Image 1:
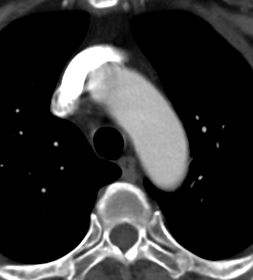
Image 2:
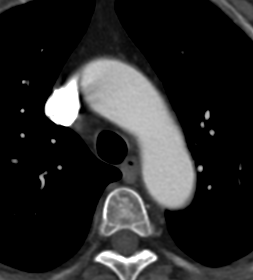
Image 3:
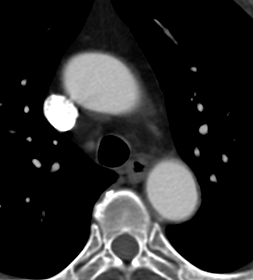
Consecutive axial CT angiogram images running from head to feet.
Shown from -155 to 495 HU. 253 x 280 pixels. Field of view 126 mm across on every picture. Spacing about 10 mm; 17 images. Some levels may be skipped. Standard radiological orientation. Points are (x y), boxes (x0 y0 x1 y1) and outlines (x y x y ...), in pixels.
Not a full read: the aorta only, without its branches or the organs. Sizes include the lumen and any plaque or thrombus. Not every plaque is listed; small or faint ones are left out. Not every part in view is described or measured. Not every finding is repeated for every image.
Image 3. Ascending aorta (66 54 136 112): no aneurysm, dissection or stenosis, short axis about 27 mm (oblique cut). Descending thoracic aorta (148 163 195 218): no aneurysm, dissection or stenosis, short axis about 24 mm (oblique cut).
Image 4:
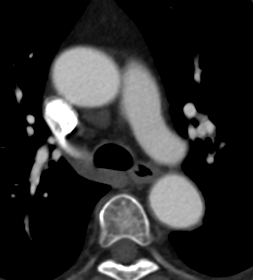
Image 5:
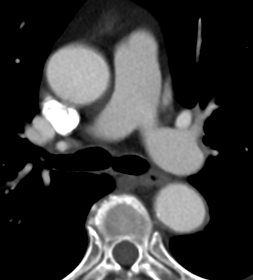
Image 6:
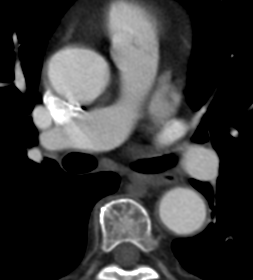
Image 5. Ascending aorta (47 49 107 103): single lumen, without aneurysm or stenosis, short axis about 27 mm (oblique cut). Descending thoracic aorta (156 184 204 230): no aneurysm, dissection or stenosis, 25 x 22 mm.
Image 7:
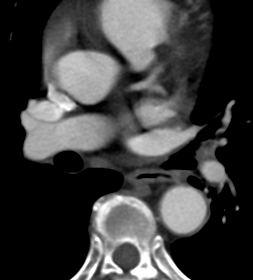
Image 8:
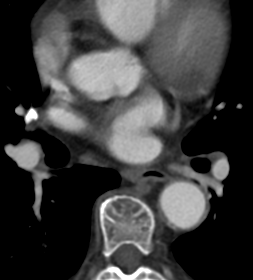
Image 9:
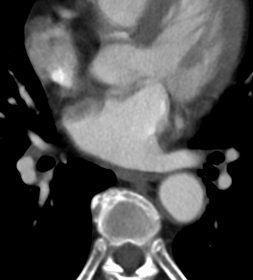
Image 9. Descending thoracic aorta (160 175 201 220): not aneurysmal, dissected or narrowed, 23 x 21 mm.
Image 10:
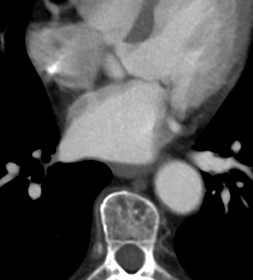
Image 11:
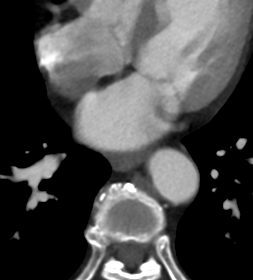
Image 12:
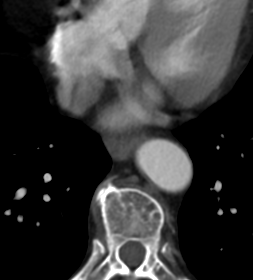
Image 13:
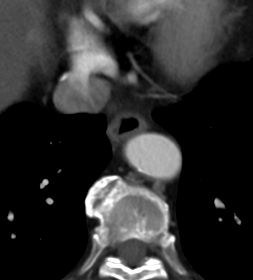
Image 12. Descending thoracic aorta (139 141 189 189): no aneurysm, dissection or stenosis, short axis about 21 mm (oblique cut).
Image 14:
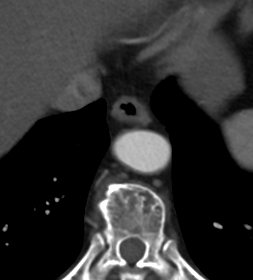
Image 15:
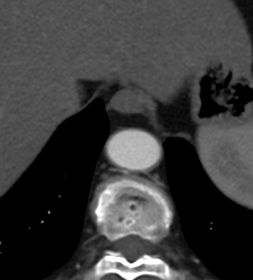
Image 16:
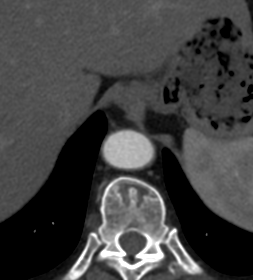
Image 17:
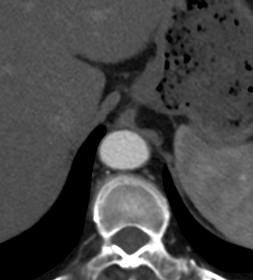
Image 14. Descending thoracic aorta (116 132 167 170): not aneurysmal, dissected or narrowed, about 19 mm wide, cut at a slant.
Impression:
No aneurysm, dissection or stenosis on these images.